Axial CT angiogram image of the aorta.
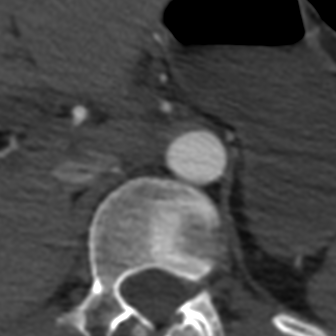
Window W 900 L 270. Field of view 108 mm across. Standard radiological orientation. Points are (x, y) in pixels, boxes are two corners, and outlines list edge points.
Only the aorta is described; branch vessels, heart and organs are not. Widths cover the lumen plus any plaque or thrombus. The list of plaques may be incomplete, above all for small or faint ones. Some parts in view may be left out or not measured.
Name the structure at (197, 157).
Lumen of the aorta.
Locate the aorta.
(167, 131)-(224, 182).
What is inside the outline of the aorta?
Lumen: near 410 HU.
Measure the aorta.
About 18 mm across.
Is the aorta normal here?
Normal.